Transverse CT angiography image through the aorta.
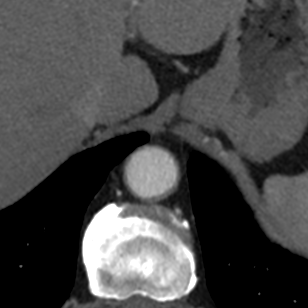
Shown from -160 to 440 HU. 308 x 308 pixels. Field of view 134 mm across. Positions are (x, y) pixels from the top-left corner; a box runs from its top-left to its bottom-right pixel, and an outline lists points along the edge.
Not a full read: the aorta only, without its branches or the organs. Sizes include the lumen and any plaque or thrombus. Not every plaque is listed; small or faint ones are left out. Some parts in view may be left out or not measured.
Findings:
Aorta (127, 147)-(176, 197): single lumen, without aneurysm or stenosis, 22 x 21 mm.
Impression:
No aneurysm, dissection or stenosis here.